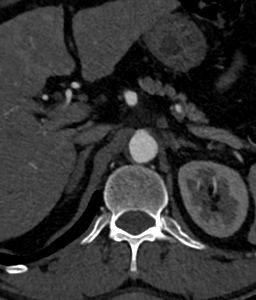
Transverse CT angiogram image through the aorta.
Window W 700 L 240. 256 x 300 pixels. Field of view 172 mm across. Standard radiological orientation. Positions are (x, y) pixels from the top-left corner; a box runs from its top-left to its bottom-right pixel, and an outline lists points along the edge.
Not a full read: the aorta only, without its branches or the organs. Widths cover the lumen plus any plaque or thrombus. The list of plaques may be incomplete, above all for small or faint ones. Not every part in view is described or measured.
Findings:
Aorta (129, 129)-(156, 161): no aneurysm, dissection or stenosis, 22 x 18 mm.
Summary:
No aneurysm, dissection or stenosis here.